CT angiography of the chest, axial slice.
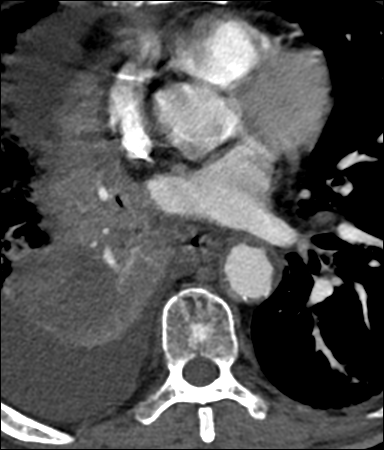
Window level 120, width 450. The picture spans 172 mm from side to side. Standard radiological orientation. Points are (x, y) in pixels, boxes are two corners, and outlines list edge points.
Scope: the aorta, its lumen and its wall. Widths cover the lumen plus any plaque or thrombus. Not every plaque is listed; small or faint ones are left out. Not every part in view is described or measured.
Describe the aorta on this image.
Descending aorta (222, 242)-(279, 299): not aneurysmal, dissected or narrowed, about 26 mm across. Patent lumen: outline (240, 245) (260, 249) (270, 265) (269, 290) (263, 294) (246, 296) (237, 293) (231, 287) (225, 264) (233, 248). Non-calcified wall material: outline (246, 242) (261, 243) (275, 254) (279, 264) (279, 277) (273, 289) (270, 288) (272, 266) (260, 248) (247, 246), on the left anterior side.